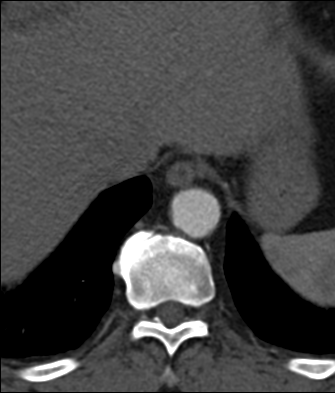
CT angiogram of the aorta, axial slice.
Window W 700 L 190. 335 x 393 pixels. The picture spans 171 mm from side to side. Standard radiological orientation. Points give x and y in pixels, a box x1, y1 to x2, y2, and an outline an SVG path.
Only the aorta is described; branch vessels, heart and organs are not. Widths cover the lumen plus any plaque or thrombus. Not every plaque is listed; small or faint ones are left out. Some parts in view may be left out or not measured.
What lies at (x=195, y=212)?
Contrast-filled lumen of the aorta.
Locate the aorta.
x1=169 y1=190 x2=218 y2=236.
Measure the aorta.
About 25 mm across.
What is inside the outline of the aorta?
Contrast-filled lumen: near 280 HU.
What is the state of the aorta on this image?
Not aneurysmal, dissected or narrowed.